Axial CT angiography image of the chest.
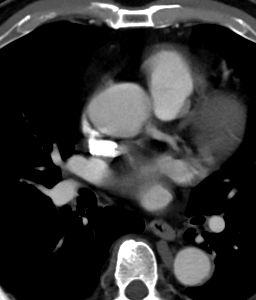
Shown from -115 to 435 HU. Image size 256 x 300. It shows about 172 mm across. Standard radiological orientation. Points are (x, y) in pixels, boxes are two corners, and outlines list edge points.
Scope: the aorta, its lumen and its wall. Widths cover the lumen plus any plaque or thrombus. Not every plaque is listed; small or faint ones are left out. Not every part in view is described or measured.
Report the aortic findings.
Proximal ascending aorta outline (124, 83) (137, 85) (148, 97) (151, 110) (146, 118) (147, 126) (128, 136) (107, 134) (91, 120) (88, 113) (88, 107) (96, 96) (110, 86): slightly wide (borderline), with no dissection or stenosis, short axis about 36 mm (oblique cut).
Descending aorta outline (188, 248) (194, 248) (206, 253) (212, 260) (213, 273) (210, 279) (203, 284) (188, 285) (182, 282) (174, 271) (174, 263) (177, 255): not aneurysmal, dissected or narrowed, 28 x 25 mm. Contrast-filled lumen: near 230 HU. Non-calcified wall material: (207, 278), along the left posterior wall.